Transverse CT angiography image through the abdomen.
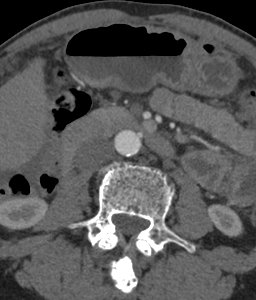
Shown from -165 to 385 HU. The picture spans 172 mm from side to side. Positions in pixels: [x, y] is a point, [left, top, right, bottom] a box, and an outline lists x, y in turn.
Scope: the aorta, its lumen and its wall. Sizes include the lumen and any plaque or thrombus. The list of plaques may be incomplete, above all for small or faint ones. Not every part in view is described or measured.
Aorta:
Abdominal aorta [115, 130, 140, 155]: no aneurysm, dissection or stenosis, diameter about 18 mm. Wall calcification: [128, 154], on the posterior side.
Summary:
No aneurysm, dissection or stenosis here. Atherosclerosis, with aortic wall calcification.